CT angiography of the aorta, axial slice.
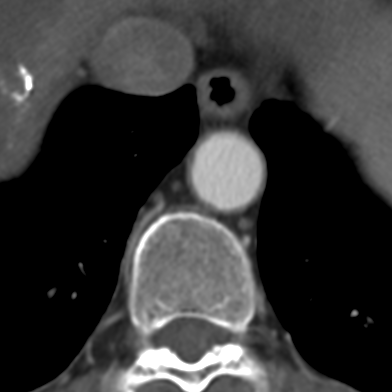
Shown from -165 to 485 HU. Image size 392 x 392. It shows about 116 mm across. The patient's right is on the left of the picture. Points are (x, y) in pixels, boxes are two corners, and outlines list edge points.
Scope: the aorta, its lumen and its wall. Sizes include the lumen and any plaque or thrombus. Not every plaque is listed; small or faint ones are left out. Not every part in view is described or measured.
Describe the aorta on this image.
Aorta (183, 130)-(266, 213): no aneurysm, dissection or stenosis, about 25 mm across. Contrast-filled lumen: outline (217, 133) (240, 137) (259, 156) (259, 187) (242, 206) (217, 208) (192, 180) (197, 149). Non-calcified wall material: (193, 190), on the right side.